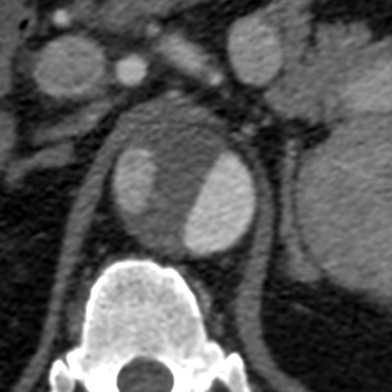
CT angiography of the abdomen, axial slice.
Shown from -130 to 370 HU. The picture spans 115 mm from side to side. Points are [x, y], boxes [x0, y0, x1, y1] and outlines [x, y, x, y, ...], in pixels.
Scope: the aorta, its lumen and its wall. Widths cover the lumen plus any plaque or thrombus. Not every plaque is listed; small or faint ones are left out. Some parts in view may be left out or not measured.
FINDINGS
Abdominal aorta outline [165, 121, 192, 121, 218, 133, 250, 177, 250, 220, 225, 248, 192, 251, 185, 246, 156, 244, 140, 235, 118, 206, 118, 161, 139, 133]: dissected, with a true and a false lumen, measuring 42 by 37 mm. True lumen: outline [223, 154, 236, 156, 250, 177, 252, 214, 245, 230, 225, 248, 192, 251, 185, 244, 187, 215, 196, 205, 205, 177], along the left posterior wall. False lumen: [125, 179], on the right side, near 160 HU. Non-calcified wall material: [183, 154], near 40 HU.
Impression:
Dissection of the abdominal aorta.